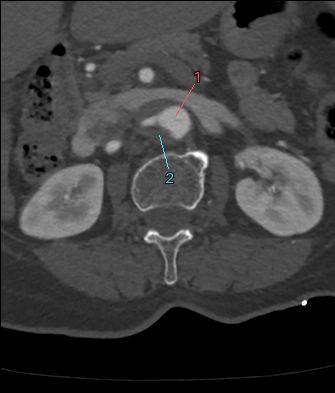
Axial CT angiogram image of the abdomen.
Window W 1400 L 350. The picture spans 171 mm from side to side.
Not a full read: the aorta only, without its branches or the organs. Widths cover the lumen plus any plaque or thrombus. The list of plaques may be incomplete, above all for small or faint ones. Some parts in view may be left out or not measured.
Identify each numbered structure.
1. True lumen of the abdominal aorta.
2. False lumen of the abdominal aorta.
Dissection of the abdominal aorta.